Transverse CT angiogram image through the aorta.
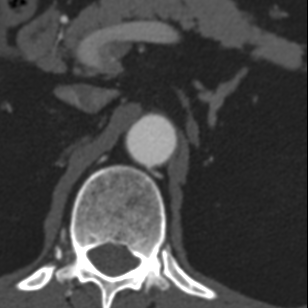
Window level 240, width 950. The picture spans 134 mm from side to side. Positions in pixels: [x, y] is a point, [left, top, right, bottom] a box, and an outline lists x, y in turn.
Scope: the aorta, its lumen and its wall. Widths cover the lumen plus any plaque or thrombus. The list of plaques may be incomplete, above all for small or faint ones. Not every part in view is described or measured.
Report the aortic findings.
[{"segment": "aorta", "location": "[126, 115, 176, 166]", "finding": "no aneurysm, dissection or stenosis", "size": "measuring 23 by 21 mm"}]